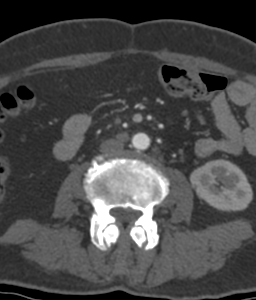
Axial CT angiography image of the abdomen.
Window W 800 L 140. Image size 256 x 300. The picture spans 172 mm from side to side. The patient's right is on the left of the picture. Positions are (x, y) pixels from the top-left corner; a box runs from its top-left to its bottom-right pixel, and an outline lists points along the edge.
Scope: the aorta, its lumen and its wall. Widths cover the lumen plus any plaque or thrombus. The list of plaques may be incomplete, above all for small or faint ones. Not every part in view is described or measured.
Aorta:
Abdominal aorta (133, 134)-(148, 148): unremarkable, 11 x 10 mm. Lumen: near 330 HU.
IMPRESSION
Normal aorta here.